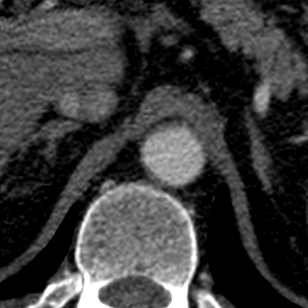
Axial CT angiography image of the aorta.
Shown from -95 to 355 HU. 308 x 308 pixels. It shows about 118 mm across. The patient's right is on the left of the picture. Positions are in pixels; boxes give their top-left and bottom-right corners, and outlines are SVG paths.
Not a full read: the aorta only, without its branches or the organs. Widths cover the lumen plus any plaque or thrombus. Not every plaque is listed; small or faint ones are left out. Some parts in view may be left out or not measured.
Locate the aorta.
x1=142 y1=120 x2=206 y2=184.
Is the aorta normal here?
Single lumen, without aneurysm or stenosis.
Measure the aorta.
25 x 25 mm.
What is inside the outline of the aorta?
Lumen: about 190 HU.